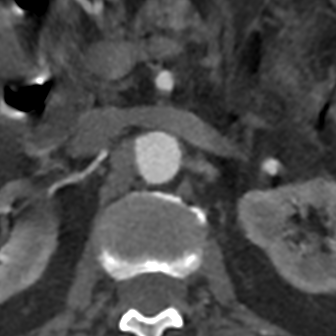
CT angiography of the abdomen, axial slice.
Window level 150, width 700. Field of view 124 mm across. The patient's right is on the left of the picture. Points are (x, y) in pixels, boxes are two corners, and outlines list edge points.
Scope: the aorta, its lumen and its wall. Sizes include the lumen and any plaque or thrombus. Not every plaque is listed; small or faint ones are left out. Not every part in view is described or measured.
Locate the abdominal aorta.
Outline (151, 132) (169, 136) (179, 151) (177, 169) (161, 182) (147, 180) (136, 160) (138, 140).
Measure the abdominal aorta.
19 x 16 mm.
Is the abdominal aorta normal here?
Single lumen, without aneurysm or stenosis.
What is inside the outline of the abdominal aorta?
Patent lumen: near 300 HU.